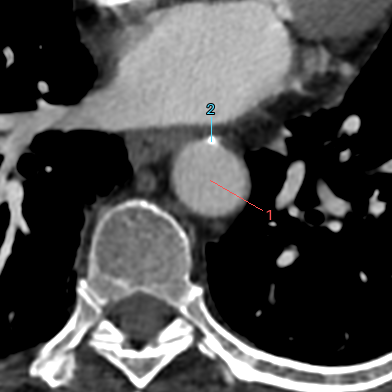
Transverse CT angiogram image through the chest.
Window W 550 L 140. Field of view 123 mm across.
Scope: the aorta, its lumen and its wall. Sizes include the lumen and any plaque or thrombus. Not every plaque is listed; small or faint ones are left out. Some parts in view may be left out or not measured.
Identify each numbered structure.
1. Lumen of the descending aorta.
2. Wall calcification in the descending aorta.
No aneurysm, dissection or stenosis here. Atherosclerosis, with aortic wall calcification.